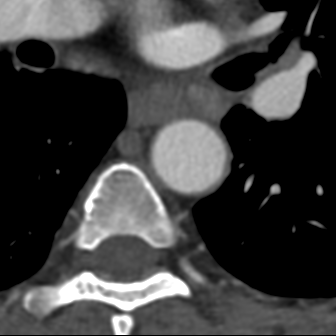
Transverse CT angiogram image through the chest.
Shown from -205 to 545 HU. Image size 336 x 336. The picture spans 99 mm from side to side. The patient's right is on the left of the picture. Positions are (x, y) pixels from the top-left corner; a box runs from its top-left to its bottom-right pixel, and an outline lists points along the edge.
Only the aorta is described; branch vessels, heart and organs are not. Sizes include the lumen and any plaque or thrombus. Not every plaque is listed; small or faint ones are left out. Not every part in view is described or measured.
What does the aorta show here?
Descending aorta: outline (178, 121) (207, 125) (224, 147) (221, 172) (203, 190) (169, 186) (152, 160) (159, 133)
- finding: not aneurysmal, dissected or narrowed
- size: measuring 22 by 21 mm